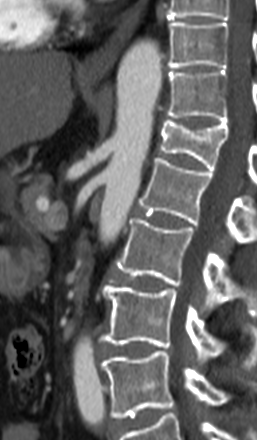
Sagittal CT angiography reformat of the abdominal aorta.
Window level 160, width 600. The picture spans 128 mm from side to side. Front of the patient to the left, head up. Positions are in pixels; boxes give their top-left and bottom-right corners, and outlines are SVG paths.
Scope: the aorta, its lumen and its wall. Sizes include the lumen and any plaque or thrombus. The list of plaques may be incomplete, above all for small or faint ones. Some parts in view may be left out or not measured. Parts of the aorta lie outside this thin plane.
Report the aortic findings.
Aorta from the diaphragm to the abdominal part: outline M142 42H152L160 56V82L151 110L150 136L139 170V184L125 219L113 238H103L101 208L107 188L104 179L114 154L111 148L112 137L117 131L119 70L127 53Z
- finding: no aneurysm, dissection or stenosis
- size: greatest width here about 20 mm
Abdominal aorta: outline M80 342H90L91 356L101 385L100 392L103 401L99 407L85 410L80 409L81 406L78 404L74 381L75 356Z
- finding: single lumen, without aneurysm or stenosis
- size: greatest width here about 12 mm